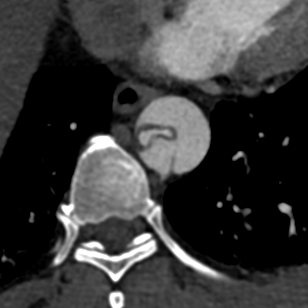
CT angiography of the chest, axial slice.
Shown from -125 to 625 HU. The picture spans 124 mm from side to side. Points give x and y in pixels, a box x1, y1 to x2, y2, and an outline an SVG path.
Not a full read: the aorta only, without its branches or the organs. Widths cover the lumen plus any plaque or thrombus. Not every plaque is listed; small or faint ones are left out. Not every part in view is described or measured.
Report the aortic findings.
Descending aorta: x1=139 y1=97 x2=208 y2=172
- finding: dissection, with two lumens
- size: diameter about 30 mm
- true lumen: outline M148 130L158 132L143 144L141 132Z, on the right side
- false lumen: (x=191, y=133), around most of the circumference, near 330 HU